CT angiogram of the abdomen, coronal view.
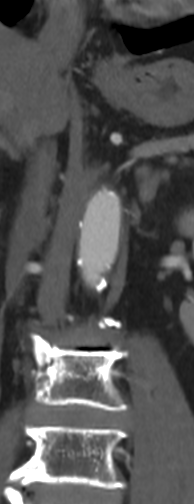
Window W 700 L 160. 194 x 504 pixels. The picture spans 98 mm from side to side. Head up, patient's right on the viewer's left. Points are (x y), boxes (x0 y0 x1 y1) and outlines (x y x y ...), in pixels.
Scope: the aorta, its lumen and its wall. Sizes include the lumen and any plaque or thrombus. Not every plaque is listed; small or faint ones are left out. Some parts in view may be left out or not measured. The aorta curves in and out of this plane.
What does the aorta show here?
[{"segment": "abdominal aorta", "location": "outline (97 192 112 192 118 202 117 240 109 267 100 274 101 280 105 283 102 290 95 290 92 281 87 280 83 269 77 266 77 261 82 260 81 224 86 218 87 208)", "finding": "no aneurysm, dissection or stenosis", "size": "cut off-center by this plane", "wall calcification": "(80 262); (103 283)"}]